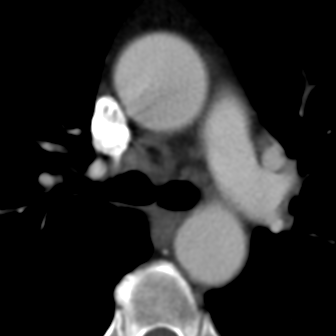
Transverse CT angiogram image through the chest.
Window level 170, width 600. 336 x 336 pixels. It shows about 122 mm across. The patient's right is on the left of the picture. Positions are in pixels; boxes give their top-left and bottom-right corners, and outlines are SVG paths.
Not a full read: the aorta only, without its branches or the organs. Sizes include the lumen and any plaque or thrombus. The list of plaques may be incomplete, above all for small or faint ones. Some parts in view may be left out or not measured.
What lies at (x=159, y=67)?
Lumen of the ascending aorta.
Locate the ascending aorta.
x1=116 y1=35 x2=205 y2=128.
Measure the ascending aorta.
About 33 mm across.
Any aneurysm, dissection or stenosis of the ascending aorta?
Single lumen, without aneurysm or stenosis.
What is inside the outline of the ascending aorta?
Lumen: near 250 HU.
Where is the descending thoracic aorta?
x1=176 y1=204 x2=243 y2=282.
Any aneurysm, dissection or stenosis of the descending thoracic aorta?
No aneurysm, dissection or stenosis.
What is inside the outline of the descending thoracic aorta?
Lumen: near 240 HU.
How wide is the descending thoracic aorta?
Diameter about 27 mm.